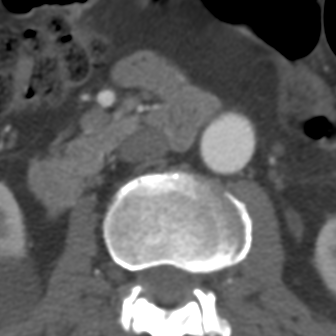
CT angiography of the abdomen, axial slice.
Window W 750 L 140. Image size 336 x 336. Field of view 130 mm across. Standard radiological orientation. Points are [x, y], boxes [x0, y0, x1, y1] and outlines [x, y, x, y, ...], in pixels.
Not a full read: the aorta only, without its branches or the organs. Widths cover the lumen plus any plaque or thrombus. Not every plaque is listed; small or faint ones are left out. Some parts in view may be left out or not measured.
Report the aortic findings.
Abdominal aorta [202, 114, 253, 172]: not aneurysmal, dissected or narrowed, measuring 23 by 20 mm.